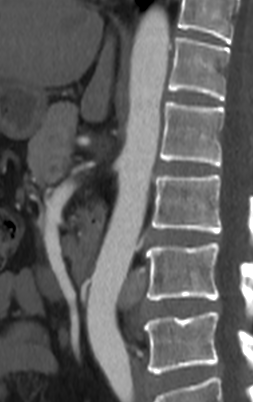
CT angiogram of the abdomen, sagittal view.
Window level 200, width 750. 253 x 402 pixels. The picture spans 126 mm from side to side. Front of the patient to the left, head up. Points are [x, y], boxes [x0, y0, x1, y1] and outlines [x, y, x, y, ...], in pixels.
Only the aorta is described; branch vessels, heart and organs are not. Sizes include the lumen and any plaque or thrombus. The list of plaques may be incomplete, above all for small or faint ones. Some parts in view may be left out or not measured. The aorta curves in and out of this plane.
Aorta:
Aorta from the descending thoracic part to the abdominal part outline [150, 12, 163, 14, 170, 48, 142, 222, 114, 304, 115, 327, 127, 354, 130, 374, 107, 374, 96, 357, 89, 336, 88, 299, 92, 275, 118, 202, 120, 179, 115, 164, 127, 142, 131, 59, 139, 29]: unremarkable, up to about 18 mm wide on this picture.
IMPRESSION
Normal aorta here.